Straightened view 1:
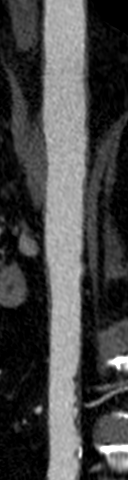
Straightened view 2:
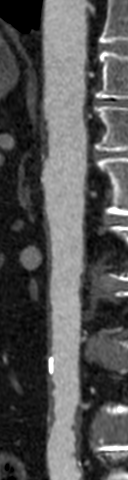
Straightened (curved planar) CT angiography reformats of the aorta in two planes at right angles.
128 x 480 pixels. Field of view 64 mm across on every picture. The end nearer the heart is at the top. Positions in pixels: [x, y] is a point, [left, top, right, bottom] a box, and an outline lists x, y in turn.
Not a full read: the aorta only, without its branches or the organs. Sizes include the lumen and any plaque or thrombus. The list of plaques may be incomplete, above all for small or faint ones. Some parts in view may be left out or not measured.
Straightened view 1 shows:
Aorta from the descending thoracic part to the abdominal part outline [46, 0, 81, 0, 83, 12, 80, 79, 87, 153, 80, 185, 82, 253, 75, 370, 79, 371, 77, 421, 82, 454, 76, 479, 50, 479, 48, 471, 52, 357, 47, 289, 52, 285, 46, 235, 48, 173, 42, 173, 47, 137, 42, 65]: no aneurysm, dissection or stenosis, greatest width here about 20 mm. Non-calcified plaque or thrombus: [45, 166]; outline [76, 371, 79, 372, 78, 409, 73, 406, 76, 398, 73, 393, 72, 377]; outline [76, 414, 79, 415, 77, 421, 81, 433, 78, 437, 73, 425, 73, 417]. Wall calcification: [80, 454].
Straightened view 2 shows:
Aorta from the descending thoracic part to the abdominal part outline [46, 0, 84, 0, 81, 116, 85, 170, 76, 357, 81, 479, 51, 479, 48, 467, 47, 362, 53, 353, 47, 321, 52, 278, 46, 271, 45, 228, 50, 220, 47, 189, 41, 181, 45, 165, 40, 123, 47, 115, 42, 41]: no aneurysm, dissection or stenosis, up to about 21 mm wide on this picture. Non-calcified plaque or thrombus: [45, 129]; [75, 427]. Wall calcification: [51, 361].
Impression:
No aneurysm, dissection or stenosis here. Atherosclerosis, with calcified plaque and non-calcified plaque or thrombus.